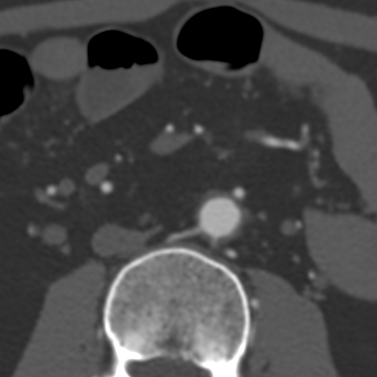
CT angiogram of the abdomen, axial slice.
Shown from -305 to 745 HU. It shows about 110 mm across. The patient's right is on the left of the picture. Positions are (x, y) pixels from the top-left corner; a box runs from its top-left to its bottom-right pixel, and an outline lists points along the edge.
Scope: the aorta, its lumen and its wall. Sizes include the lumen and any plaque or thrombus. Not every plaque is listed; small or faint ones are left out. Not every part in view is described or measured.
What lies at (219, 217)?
Lumen of the abdominal aorta.
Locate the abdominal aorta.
(200, 198)-(240, 236).
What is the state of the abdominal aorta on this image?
No aneurysm, dissection or stenosis.
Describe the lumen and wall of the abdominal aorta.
Lumen: about 400 HU.
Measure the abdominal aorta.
Measuring 12 by 11 mm.